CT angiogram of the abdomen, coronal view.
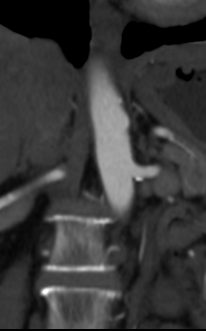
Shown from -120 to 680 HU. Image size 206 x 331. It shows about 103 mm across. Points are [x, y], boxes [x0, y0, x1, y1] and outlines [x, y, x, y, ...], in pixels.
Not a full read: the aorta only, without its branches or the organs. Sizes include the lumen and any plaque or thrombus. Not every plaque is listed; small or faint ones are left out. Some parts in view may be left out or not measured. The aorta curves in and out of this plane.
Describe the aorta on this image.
Abdominal aorta outline [96, 81, 106, 81, 118, 98, 118, 104, 127, 118, 125, 132, 130, 159, 137, 166, 138, 174, 141, 176, 133, 178, 130, 197, 124, 207, 115, 207, 112, 204, 103, 182, 96, 152, 98, 149, 96, 131, 92, 117, 92, 99]: no aneurysm, dissection or stenosis, up to about 16 mm wide on this picture.